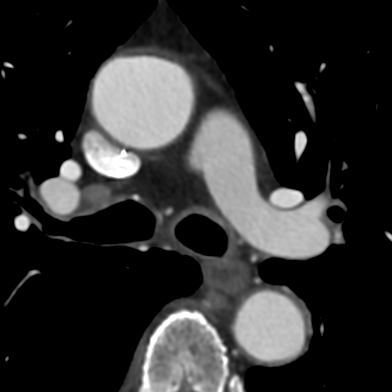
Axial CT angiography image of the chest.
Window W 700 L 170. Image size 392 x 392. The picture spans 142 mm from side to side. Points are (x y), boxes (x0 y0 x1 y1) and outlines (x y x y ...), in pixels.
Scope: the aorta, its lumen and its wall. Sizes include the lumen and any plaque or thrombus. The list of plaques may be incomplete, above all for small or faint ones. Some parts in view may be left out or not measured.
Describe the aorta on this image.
Ascending aorta (94 57 191 147): borderline calibre; not dissected or narrowed, about 35 mm across. Lumen: about 360 HU.
Descending aorta (236 292 304 360): single lumen, without aneurysm or stenosis, about 25 mm across.